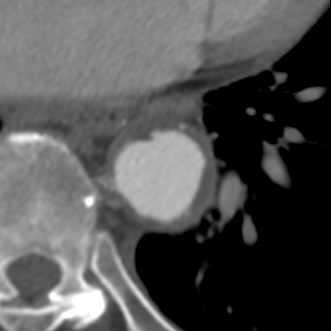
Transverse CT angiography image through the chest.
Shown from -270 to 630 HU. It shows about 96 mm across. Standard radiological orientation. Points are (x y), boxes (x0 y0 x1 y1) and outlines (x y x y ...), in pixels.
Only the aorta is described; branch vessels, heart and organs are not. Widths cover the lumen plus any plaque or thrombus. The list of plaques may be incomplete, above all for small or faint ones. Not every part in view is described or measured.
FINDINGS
Descending thoracic aorta outline (159 127 186 127 196 132 212 153 210 197 205 207 184 223 152 221 117 188 121 153): single lumen, without aneurysm or stenosis, diameter about 28 mm. Patent lumen: (160 177). Non-calcified plaque or thrombus: (200 198), along the left wall.
IMPRESSION
No aneurysm, dissection or stenosis here. Non-calcified plaque or thrombus.